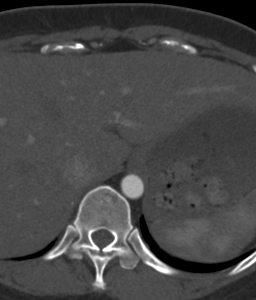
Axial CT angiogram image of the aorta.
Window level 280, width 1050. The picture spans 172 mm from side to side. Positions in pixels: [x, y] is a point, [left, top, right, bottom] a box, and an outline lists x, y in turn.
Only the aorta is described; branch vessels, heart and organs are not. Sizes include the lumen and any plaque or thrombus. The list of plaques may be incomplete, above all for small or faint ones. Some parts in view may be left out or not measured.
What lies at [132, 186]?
Lumen of the aorta.
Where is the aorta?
Outline [128, 175, 135, 175, 142, 182, 143, 190, 137, 197, 129, 197, 122, 190, 122, 180].
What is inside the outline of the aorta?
Lumen: near 460 HU.
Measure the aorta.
Measuring 16 by 15 mm.
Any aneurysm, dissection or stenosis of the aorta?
Unremarkable.